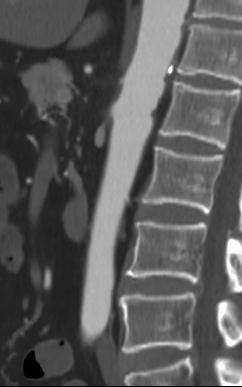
Sagittal CT angiography reformat of the abdominal aorta.
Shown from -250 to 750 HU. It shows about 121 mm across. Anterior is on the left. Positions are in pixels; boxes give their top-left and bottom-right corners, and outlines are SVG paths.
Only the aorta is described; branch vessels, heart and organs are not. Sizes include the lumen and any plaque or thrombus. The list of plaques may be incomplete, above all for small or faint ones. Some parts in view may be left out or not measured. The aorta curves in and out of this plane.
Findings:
Aorta from the descending thoracic part to the abdominal part outline M144 0H188L183 18L187 26L180 33L179 54L168 71L172 72L170 83L156 103L117 226L109 308L113 317L100 334H85L81 322L90 233L108 161L113 105L122 89L118 73L133 59Z: no aneurysm, dissection or stenosis, greatest width here about 22 mm. Calcified plaque: (x=170, y=69).
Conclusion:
No aneurysm, dissection or stenosis here. Atherosclerosis, with aortic wall calcification.